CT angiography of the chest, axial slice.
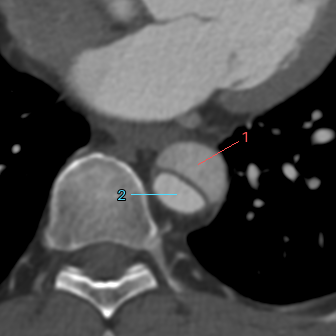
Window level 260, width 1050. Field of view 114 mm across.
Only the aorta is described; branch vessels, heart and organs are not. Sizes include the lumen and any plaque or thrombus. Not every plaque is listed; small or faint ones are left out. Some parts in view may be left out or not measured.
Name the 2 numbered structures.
1. False lumen of the descending aorta.
2. True lumen of the descending aorta.
Dissection of the descending aorta.